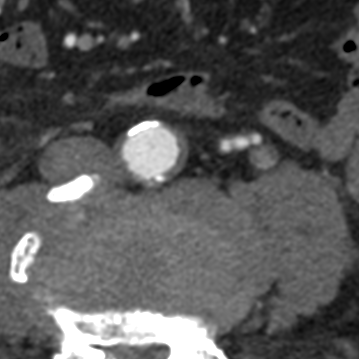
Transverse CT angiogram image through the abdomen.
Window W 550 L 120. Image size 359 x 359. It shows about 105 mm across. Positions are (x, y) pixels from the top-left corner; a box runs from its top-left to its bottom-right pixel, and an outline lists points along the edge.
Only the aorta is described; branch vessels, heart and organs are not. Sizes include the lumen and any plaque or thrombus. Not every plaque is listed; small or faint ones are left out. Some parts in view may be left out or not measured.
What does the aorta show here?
[{"segment": "abdominal aorta", "location": "(117, 119)-(187, 185)", "finding": "single lumen, without aneurysm or stenosis", "size": "diameter about 20 mm", "contrast-filled lumen": "(152, 152)", "non-calcified plaque or thrombus": "(183, 154), along the left wall", "calcified plaque": "(144, 125), along the anterior wall"}]